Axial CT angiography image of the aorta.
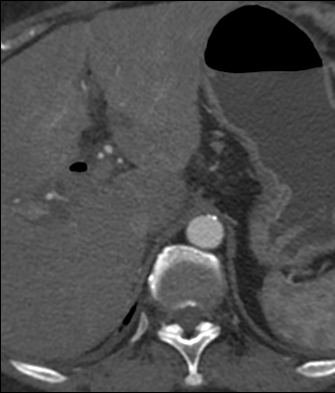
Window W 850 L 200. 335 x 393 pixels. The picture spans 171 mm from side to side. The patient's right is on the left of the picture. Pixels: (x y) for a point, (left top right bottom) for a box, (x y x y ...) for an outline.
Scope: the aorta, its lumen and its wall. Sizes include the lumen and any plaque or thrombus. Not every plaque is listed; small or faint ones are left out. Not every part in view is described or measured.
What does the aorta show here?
Aorta (189 217 220 245): not aneurysmal, dissected or narrowed, 17 x 15 mm.